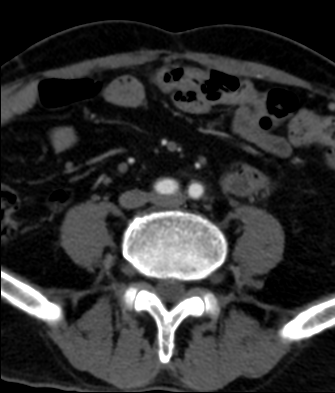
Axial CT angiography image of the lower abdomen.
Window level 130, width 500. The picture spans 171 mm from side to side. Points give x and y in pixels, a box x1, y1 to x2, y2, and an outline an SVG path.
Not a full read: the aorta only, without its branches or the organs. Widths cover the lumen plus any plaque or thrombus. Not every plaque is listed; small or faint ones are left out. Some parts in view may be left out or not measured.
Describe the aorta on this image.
Left iliac artery: x1=190 y1=185 x2=201 y2=195
- finding: single lumen, without aneurysm or stenosis
- size: about 6 mm wide, cut at a slant
- lumen: about 270 HU